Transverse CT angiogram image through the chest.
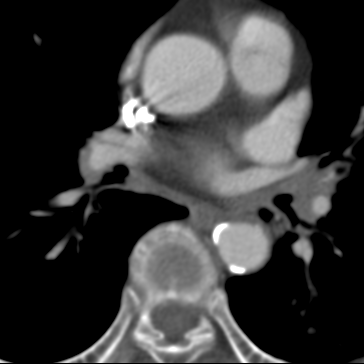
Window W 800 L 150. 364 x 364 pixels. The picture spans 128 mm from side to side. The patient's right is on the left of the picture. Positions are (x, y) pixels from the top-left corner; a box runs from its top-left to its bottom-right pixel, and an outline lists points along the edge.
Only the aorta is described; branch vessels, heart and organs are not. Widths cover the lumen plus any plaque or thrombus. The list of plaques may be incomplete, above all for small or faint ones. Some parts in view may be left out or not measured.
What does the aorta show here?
Ascending aorta: (144, 37)-(222, 112)
- finding: single lumen, without aneurysm or stenosis
- size: measuring 29 by 26 mm
- lumen: about 310 HU
Descending thoracic aorta: (208, 212)-(266, 274)
- finding: single lumen, without aneurysm or stenosis
- size: diameter about 21 mm
- lumen: outline (230, 223) (246, 223) (264, 235) (266, 253) (256, 266) (250, 262) (239, 264) (223, 260) (218, 244)
- non-calcified plaque or thrombus: (215, 251), on the right posterior side; outline (231, 212) (249, 214) (260, 226) (231, 222) (226, 219), along the anterior wall
- wall calcification: (217, 231), along the right anterior wall; (235, 269), along the posterior wall